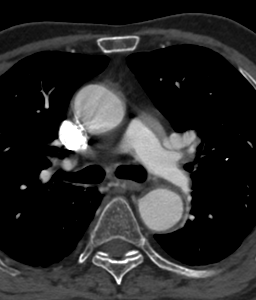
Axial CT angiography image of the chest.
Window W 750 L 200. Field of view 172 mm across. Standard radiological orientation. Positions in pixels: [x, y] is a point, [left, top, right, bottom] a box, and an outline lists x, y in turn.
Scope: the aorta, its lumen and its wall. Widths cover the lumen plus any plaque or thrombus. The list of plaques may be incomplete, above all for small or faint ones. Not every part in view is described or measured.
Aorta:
Ascending aorta [74, 83, 122, 131]: single lumen, without aneurysm or stenosis, diameter about 33 mm.
Descending aorta [139, 189, 187, 231]: mild dilatation, 33 x 29 mm. Contrast-filled lumen: [156, 214], about 320 HU. Non-calcified wall material: outline [173, 190, 179, 190, 185, 195, 187, 210, 184, 222, 179, 228, 163, 231, 163, 229, 170, 227, 181, 217, 183, 209, 180, 197, 174, 193], along the left wall.
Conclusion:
Mild dilatation of the descending aorta. Atherosclerosis, with non-calcified plaque or thrombus.